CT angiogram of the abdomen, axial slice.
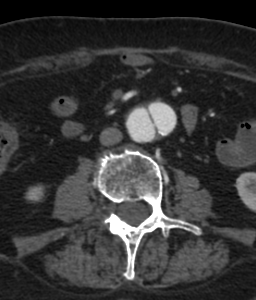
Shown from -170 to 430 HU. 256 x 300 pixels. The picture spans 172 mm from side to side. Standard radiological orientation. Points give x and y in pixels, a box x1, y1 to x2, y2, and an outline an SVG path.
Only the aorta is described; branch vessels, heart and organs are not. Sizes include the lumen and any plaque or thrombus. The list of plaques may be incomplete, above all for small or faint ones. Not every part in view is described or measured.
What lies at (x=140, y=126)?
False lumen of the abdominal aorta.
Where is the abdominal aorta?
x1=127 y1=103 x2=175 y2=140.
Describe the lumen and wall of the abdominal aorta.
True lumen: (x=164, y=115), on the left anterior side, near 290 HU. False lumen: outline M139 108L146 110L153 124L154 135L149 140H135L127 127V121L130 114Z, on the right side, near 280 HU.
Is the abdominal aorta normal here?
Dissected, with a true and a false lumen.
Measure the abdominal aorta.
Measuring 34 by 24 mm.